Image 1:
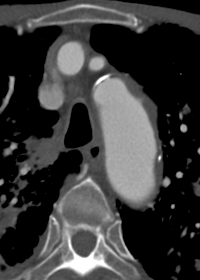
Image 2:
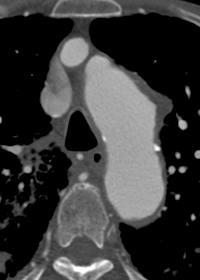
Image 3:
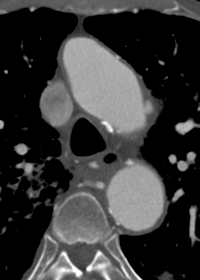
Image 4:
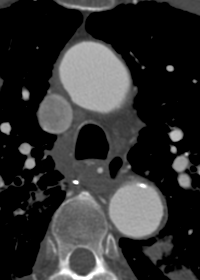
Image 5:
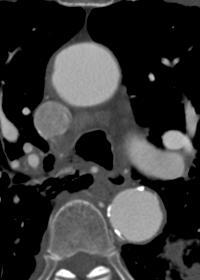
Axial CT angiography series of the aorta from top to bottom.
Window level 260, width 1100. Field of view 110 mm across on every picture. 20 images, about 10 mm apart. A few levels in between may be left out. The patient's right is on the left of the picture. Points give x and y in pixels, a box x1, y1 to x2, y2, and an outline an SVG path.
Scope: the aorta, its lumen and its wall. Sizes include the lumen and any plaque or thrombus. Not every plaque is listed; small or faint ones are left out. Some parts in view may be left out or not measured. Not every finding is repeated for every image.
Image 5. Ascending aorta x1=52 y1=42 x2=119 y2=106: borderline in width, below aneurysm size; no dissection or stenosis, measuring 37 by 36 mm. Descending thoracic aorta x1=107 y1=184 x2=161 y2=240: not aneurysmal, dissected or narrowed, about 30 mm across. Wall calcification: (x=109, y=209), along the right wall; (x=117, y=232), along the right posterior wall; (x=141, y=188), along the anterior wall.
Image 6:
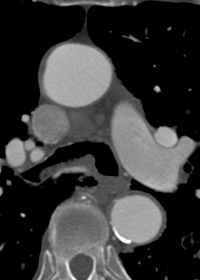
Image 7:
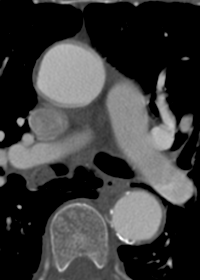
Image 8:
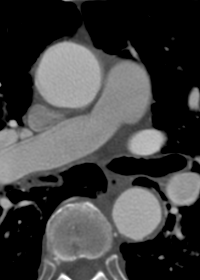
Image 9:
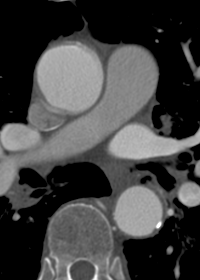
Image 8. Proximal ascending aorta x1=35 y1=42 x2=102 y2=107: slightly wide (borderline), with no dissection or stenosis, diameter about 37 mm. Descending thoracic aorta x1=113 y1=188 x2=160 y2=239: single lumen, without aneurysm or stenosis, about 28 mm across.
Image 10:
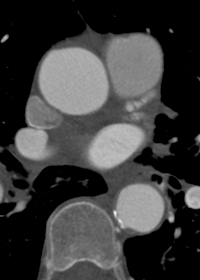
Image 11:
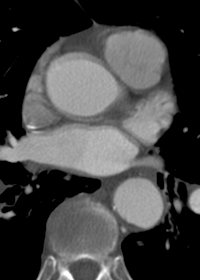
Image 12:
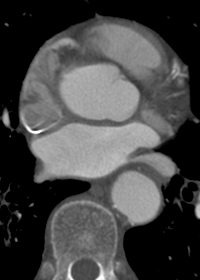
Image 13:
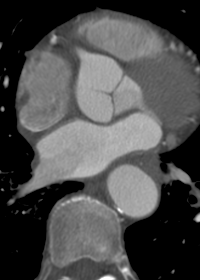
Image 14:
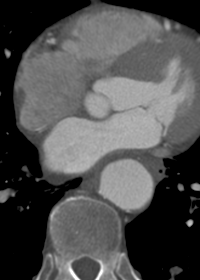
Image 13. Descending thoracic aorta x1=108 y1=165 x2=159 y2=216: single lumen, without aneurysm or stenosis, about 29 mm across. Wall calcification: (x=119, y=209), along the right posterior wall.
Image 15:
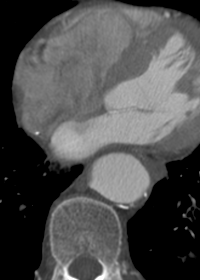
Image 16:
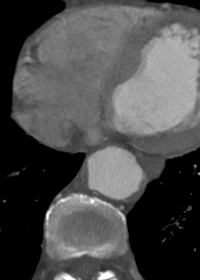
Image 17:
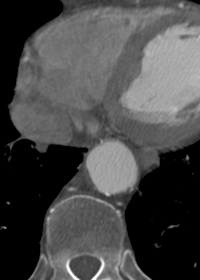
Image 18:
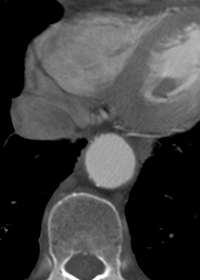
Image 15. Descending thoracic aorta x1=91 y1=153 x2=149 y2=208: wider than usual, measuring 34 by 28 mm. Wall calcification: (x=122, y=206), along the posterior wall.
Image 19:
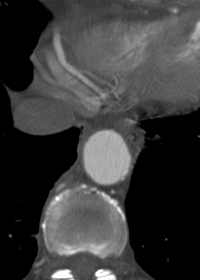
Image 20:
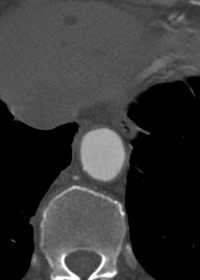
Image 19. Descending thoracic aorta x1=83 y1=130 x2=131 y2=183: single lumen, without aneurysm or stenosis, about 29 mm across.
Conclusion:
Mild dilatation of the descending thoracic aorta, seen from images 3 to 16. Borderline calibre of the ascending aorta, seen from images 4 to 10. No dissection or stenosis on these images. Calcified and non-calcified wall material.